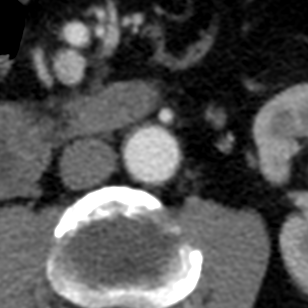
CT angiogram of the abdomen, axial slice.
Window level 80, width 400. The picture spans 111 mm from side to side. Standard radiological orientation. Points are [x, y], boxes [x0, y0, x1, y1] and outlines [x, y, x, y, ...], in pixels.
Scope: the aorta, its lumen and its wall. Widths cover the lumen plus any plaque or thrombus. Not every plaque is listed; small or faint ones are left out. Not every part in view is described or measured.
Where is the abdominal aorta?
[126, 127, 177, 182].
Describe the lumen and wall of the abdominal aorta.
Patent lumen: about 200 HU.
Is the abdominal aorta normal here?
No aneurysm, dissection or stenosis.
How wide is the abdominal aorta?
About 20 mm across.